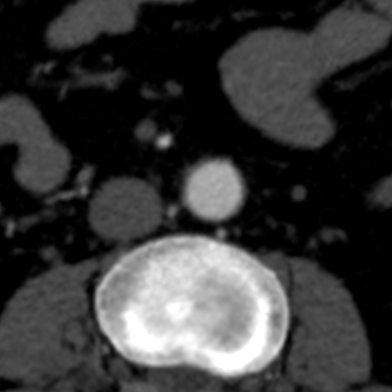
Transverse CT angiography image through the abdomen.
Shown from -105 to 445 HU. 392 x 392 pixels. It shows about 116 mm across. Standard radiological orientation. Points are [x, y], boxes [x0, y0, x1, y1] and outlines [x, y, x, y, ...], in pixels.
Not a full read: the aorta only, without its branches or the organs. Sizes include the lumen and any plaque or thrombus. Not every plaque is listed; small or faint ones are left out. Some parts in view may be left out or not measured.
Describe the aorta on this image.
Abdominal aorta [188, 164, 239, 214]: not aneurysmal, dissected or narrowed, measuring 16 by 15 mm.